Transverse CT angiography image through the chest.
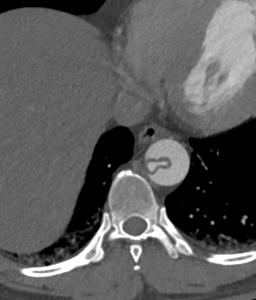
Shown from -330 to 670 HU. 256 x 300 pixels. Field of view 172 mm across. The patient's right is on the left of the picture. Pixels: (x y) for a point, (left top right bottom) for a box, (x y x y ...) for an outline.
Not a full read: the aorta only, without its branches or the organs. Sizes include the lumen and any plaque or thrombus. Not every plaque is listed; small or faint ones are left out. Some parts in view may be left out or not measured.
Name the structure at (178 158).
False lumen of the descending aorta.
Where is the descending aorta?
(147 140 188 184).
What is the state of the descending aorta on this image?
Dissection.
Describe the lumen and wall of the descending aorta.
True lumen: outline (150 162 166 162 166 164 158 164 153 170 150 170), on the right side, near 350 HU. False lumen: (178 158), around most of the circumference, about 320 HU.
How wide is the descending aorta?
Measuring 31 by 28 mm.